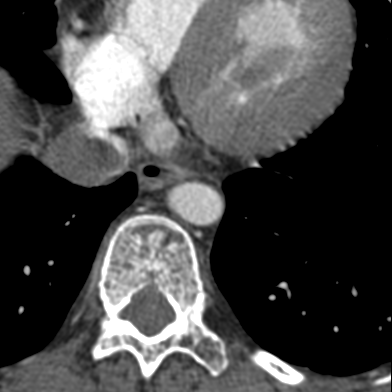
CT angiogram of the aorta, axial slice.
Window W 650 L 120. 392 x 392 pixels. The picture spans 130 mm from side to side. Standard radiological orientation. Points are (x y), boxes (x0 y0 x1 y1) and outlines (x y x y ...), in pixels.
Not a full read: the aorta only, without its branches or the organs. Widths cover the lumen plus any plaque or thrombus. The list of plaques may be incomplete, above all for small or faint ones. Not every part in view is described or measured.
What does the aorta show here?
Aorta: (168 182 222 224)
- finding: not aneurysmal, dissected or narrowed
- size: short axis about 14 mm (oblique cut)